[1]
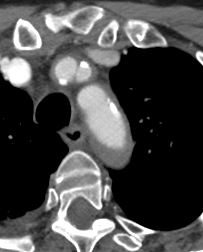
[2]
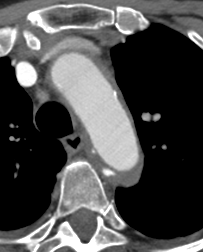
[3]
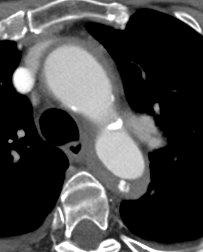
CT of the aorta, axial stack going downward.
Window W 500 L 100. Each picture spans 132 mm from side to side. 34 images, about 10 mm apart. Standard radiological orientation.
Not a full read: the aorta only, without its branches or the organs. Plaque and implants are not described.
Images 1-3 pass through the aortic arch.
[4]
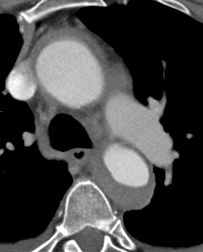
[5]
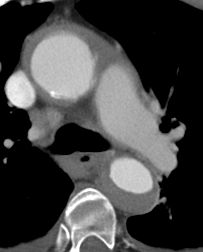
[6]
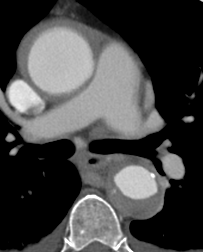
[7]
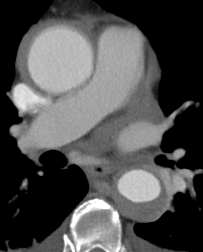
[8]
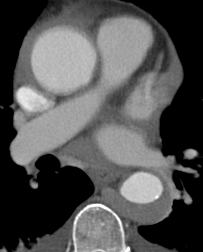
Images 4 to 8: ascending aorta and descending thoracic aorta.
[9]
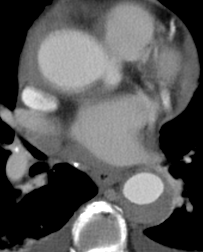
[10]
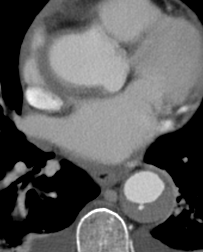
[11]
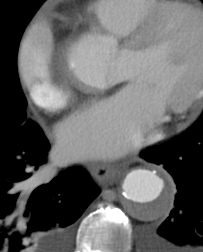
Images 9-11 pass through the ascending aorta and descending thoracic aorta.
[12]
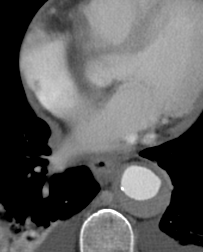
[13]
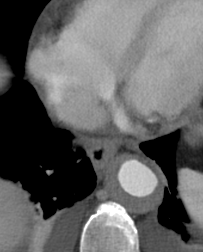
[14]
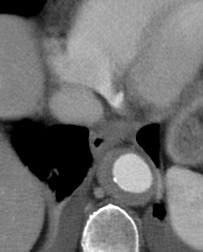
Images 12-14 pass through the proximal ascending aorta and descending thoracic aorta.
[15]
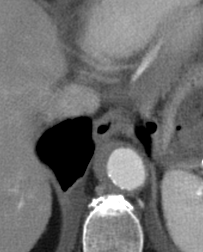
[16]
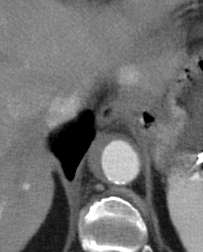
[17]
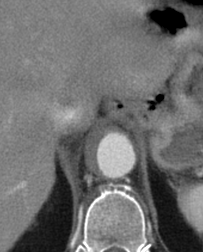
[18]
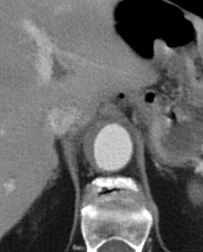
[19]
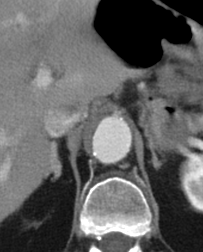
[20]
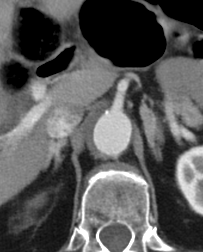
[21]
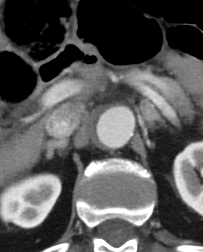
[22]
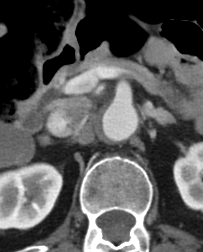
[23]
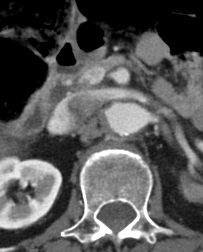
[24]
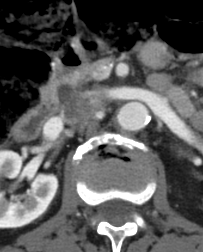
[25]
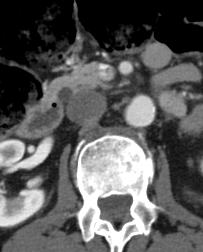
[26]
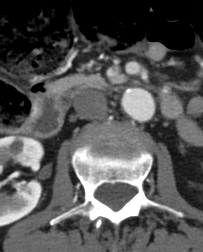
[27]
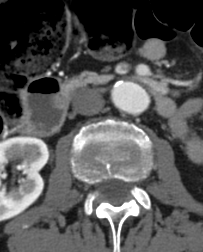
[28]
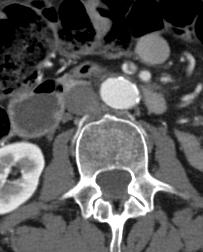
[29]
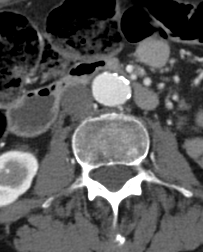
Images 26 to 29: abdominal aorta.
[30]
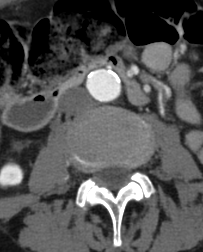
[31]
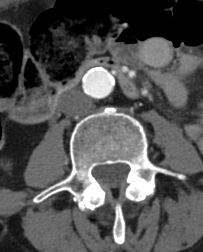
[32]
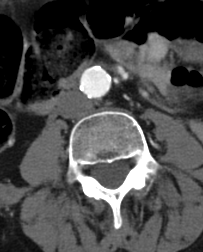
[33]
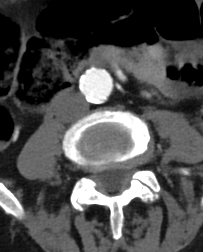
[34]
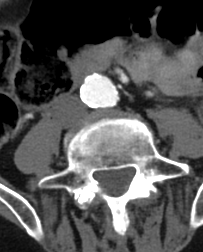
Images 30 to 34: abdominal aorta and aortic bifurcation.
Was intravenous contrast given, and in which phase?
Contrast-enhanced, arterial phase.
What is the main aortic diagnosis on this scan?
Diagnosis for the scan as a whole: untreated aortic dissection.